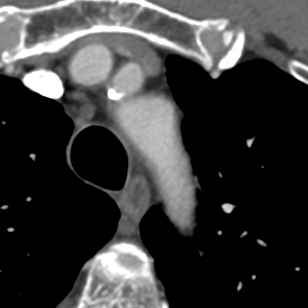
Transverse CT angiogram image through the upper chest.
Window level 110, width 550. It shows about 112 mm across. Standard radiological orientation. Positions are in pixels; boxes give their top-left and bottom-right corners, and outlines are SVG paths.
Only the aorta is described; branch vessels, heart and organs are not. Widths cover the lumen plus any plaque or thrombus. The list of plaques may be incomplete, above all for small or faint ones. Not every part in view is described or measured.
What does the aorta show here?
Aortic arch outline M126 63H137L143 71V80L137 90L140 96H161L172 106L174 130L191 187L189 213L183 218H175L171 214L157 172L127 137L114 115V105L107 99V84Z: single lumen, without aneurysm or stenosis, only partly in this plane. Wall calcification: (x=111, y=94).